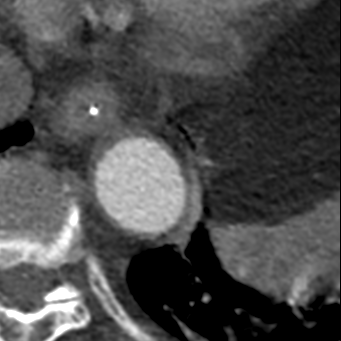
Transverse CT angiogram image through the chest.
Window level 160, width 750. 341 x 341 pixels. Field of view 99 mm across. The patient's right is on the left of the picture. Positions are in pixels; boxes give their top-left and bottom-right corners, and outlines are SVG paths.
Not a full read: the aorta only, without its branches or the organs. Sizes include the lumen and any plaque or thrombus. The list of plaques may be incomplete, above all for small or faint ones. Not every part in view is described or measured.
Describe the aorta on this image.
[{"segment": "descending aorta", "location": "x1=95 y1=134 x2=200 y2=236", "finding": "not aneurysmal, dissected or narrowed", "size": "diameter about 30 mm", "contrast-filled lumen": "(x=140, y=185), near 330 HU", "non-calcified plaque or thrombus": "outline M153 134L179 143L190 154L200 176V194L182 223L177 220L184 206L180 169L155 142Z, on the left side"}]